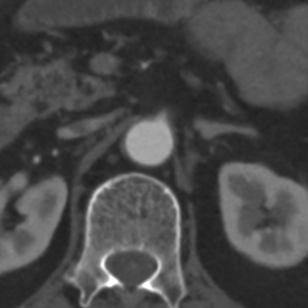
Transverse CT angiogram image through the aorta.
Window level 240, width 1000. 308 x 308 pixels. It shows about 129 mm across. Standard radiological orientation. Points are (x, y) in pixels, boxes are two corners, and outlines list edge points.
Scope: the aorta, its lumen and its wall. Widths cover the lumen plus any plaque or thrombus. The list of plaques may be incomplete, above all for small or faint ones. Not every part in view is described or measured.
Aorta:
Aorta (126, 119)-(172, 164): single lumen, without aneurysm or stenosis, diameter about 20 mm. Lumen: about 380 HU.
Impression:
No aneurysm, dissection or stenosis here.